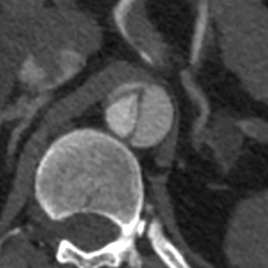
Axial CT angiogram image of the aorta.
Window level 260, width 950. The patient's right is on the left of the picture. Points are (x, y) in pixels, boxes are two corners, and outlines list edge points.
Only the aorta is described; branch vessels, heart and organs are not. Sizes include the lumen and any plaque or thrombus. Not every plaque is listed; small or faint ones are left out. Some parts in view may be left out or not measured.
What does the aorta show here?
Aorta (107, 82)-(172, 145): dissection, with two lumens. True lumen: (120, 119), along the right wall, about 410 HU. False lumen: (126, 87), on the right anterior side; (154, 116), along the left wall.